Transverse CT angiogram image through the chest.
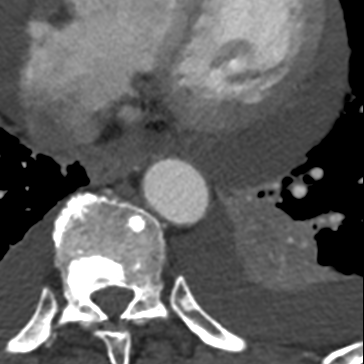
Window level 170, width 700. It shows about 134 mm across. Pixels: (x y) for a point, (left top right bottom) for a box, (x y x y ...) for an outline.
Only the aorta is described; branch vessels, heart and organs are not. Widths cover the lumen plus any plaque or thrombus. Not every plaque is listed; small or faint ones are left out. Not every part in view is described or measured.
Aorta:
Descending thoracic aorta (145 161 205 221): no aneurysm, dissection or stenosis, 25 x 20 mm.
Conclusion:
No aneurysm, dissection or stenosis here.